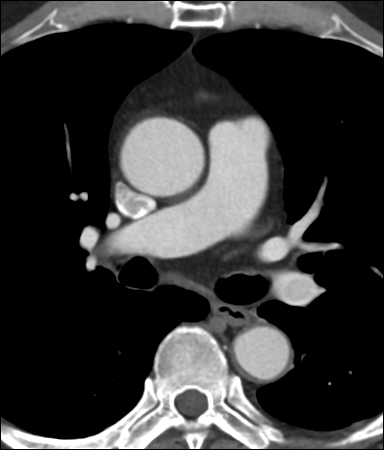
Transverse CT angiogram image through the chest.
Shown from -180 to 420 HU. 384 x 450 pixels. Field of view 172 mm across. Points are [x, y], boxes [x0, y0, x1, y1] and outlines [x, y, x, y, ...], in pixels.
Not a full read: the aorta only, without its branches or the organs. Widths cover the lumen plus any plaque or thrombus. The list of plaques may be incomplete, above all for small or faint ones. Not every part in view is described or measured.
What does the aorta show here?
Ascending aorta: [123, 119, 201, 194]
- finding: slightly wide (borderline), with no dissection or stenosis
- size: measuring 36 by 34 mm
Descending thoracic aorta: [234, 329, 287, 377]
- finding: not aneurysmal, dissected or narrowed
- size: measuring 24 by 22 mm